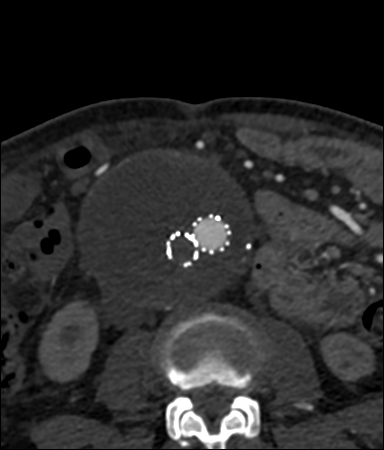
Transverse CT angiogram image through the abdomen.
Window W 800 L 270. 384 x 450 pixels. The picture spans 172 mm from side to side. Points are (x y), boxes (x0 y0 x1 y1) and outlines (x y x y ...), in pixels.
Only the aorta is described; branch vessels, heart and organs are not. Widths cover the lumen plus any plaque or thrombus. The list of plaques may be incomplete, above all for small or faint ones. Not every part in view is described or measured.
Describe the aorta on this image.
Abdominal aorta: (80 147 254 308)
- finding: aneurysmal
- size: 79 x 72 mm
- lumen: (207 233), on the left side
- non-calcified wall material: (133 211), nearly circumferential
A stent is in place; its struts show as bright spots around the lumen.